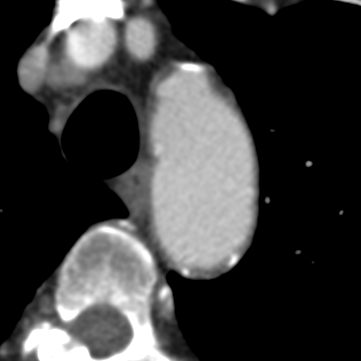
CT angiogram of the upper chest, axial slice.
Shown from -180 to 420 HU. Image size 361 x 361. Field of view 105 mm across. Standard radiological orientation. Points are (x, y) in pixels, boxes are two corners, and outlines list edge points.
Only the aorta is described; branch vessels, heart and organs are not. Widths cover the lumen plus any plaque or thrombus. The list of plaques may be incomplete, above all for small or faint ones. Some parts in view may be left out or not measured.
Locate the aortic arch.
Outline (186, 83) (203, 83) (231, 109) (242, 125) (252, 155) (252, 221) (240, 245) (240, 259) (230, 266) (214, 264) (201, 268) (194, 275) (184, 275) (161, 243) (151, 201) (151, 180) (158, 162) (154, 153) (154, 115) (161, 104) (161, 90) (166, 85).
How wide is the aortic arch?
Cut lengthwise, about 29 mm wide.
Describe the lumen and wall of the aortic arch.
Patent lumen: about 260 HU. Wall calcification: (233, 260).
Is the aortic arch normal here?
Not aneurysmal, dissected or narrowed.